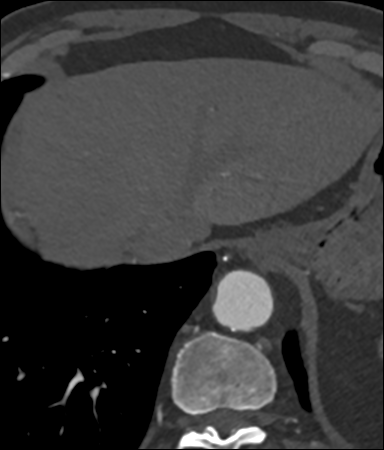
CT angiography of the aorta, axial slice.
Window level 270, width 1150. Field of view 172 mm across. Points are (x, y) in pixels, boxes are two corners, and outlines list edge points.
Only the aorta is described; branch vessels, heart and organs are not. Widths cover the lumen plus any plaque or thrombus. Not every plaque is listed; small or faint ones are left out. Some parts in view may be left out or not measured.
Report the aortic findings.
Aorta (212, 272)-(270, 329): single lumen, without aneurysm or stenosis, about 27 mm across. Lumen: near 450 HU. Non-calcified wall material: (215, 289), on the right side, near 40 HU.